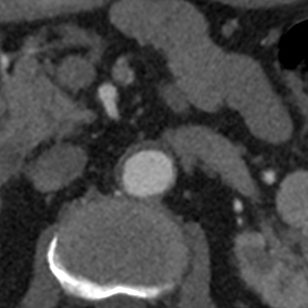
CT angiography of the abdomen, axial slice.
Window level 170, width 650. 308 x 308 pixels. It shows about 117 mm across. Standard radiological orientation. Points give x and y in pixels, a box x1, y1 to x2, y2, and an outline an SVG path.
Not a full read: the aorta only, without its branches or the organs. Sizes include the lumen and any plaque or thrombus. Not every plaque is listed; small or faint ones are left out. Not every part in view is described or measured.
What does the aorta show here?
Abdominal aorta: outline M142 142H158L171 151V177L162 190L151 194H133L115 183L114 168L119 156L130 145Z
- finding: not aneurysmal, dissected or narrowed
- size: 23 x 20 mm
- contrast-filled lumen: (x=148, y=173), near 250 HU
- non-calcified plaque or thrombus: outline M142 142L164 144L171 151V157L159 151H139L125 163L124 186L119 187L114 176L119 156L130 145Z, on the right anterior side